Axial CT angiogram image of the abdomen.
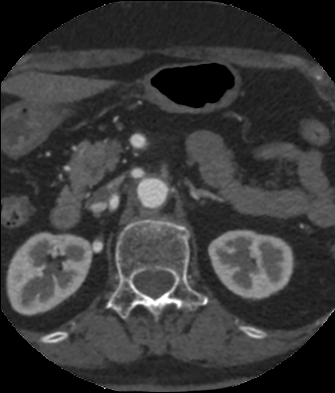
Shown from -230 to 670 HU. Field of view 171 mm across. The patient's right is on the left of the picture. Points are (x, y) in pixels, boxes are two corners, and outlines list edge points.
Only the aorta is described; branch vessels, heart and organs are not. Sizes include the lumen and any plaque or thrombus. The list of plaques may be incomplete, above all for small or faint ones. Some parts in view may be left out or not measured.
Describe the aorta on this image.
Abdominal aorta: (132, 173)-(167, 209)
- finding: no aneurysm, dissection or stenosis
- size: about 19 mm across
- contrast-filled lumen: outline (143, 178) (157, 178) (167, 186) (167, 194) (160, 205) (149, 207) (144, 206) (140, 201) (138, 186)
- non-calcified plaque or thrombus: (135, 195), along the right wall